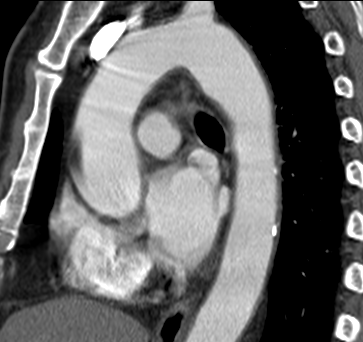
Oblique sagittal (candy-cane) CT angiography reformat of the thoracic aorta.
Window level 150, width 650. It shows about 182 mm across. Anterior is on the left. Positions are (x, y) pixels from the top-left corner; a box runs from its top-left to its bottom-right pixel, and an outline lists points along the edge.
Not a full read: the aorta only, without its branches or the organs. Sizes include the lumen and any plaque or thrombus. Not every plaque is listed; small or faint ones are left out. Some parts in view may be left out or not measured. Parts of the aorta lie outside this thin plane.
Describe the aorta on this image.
Aorta from the ascending part to the descending thoracic part (76, 13)-(281, 341): not aneurysmal, dissected or narrowed, up to about 28 mm wide on this picture. Non-calcified wall material: (229, 123); (269, 265); (276, 157). Wall calcification: (274, 232).